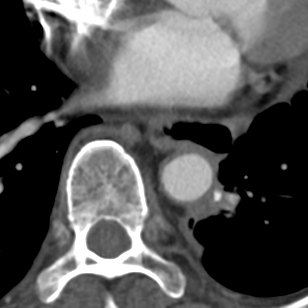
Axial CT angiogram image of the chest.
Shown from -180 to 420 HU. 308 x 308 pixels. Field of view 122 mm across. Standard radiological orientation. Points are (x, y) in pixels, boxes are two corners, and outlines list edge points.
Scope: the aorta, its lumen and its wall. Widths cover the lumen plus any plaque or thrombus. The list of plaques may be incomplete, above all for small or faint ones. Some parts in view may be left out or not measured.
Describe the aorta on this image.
Descending thoracic aorta (157, 151)-(219, 209): not aneurysmal, dissected or narrowed, 25 x 24 mm. Patent lumen: outline (184, 155) (197, 155) (210, 168) (210, 184) (192, 199) (176, 198) (166, 189) (164, 182) (167, 165), near 250 HU. Non-calcified plaque or thrombus: (196, 203), on the left posterior side, about 50 HU. Wall calcification: (217, 195), on the left posterior side.